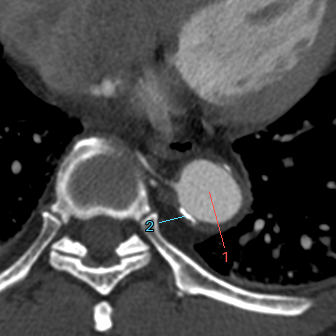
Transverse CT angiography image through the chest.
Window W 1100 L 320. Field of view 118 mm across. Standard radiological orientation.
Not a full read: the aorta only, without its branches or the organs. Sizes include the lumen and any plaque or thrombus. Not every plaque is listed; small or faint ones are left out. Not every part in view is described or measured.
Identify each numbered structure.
1. Patent lumen of the descending thoracic aorta.
2. Calcified plaque in the descending thoracic aorta.
No aneurysm, dissection or stenosis here. Atherosclerosis, with calcified plaque.